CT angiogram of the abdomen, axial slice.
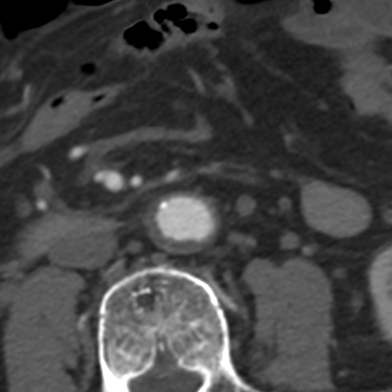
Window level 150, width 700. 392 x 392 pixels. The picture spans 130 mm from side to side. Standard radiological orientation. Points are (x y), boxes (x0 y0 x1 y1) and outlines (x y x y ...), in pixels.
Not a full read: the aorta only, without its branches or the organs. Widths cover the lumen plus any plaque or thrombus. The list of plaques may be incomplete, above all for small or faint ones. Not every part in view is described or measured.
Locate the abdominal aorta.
(147 185 219 252).
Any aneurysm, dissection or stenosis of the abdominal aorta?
Wall thickening from plaque or thrombus, without a tight stenosis.
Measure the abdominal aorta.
Measuring 24 by 22 mm.
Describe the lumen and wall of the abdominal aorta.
Contrast-filled lumen: outline (176 197 192 197 210 213 213 227 202 238 179 240 161 232 157 213 167 208 169 199), 50% of the cross-section, about 300 HU. Non-calcified wall material: (174 244), around most of the circumference, about 30 HU. Wall calcification: (164 205), along the right anterior wall.